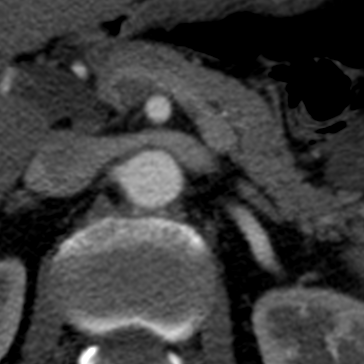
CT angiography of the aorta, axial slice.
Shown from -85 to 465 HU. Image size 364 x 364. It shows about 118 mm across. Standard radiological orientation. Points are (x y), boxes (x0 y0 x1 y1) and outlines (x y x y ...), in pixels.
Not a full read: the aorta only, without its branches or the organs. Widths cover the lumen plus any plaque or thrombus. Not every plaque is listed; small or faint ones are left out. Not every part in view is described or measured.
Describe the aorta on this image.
Aorta (120 147 183 210): no aneurysm, dissection or stenosis, measuring 21 by 21 mm. Contrast-filled lumen: about 260 HU.